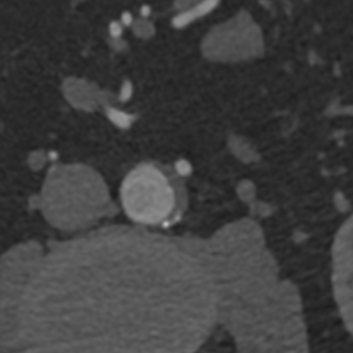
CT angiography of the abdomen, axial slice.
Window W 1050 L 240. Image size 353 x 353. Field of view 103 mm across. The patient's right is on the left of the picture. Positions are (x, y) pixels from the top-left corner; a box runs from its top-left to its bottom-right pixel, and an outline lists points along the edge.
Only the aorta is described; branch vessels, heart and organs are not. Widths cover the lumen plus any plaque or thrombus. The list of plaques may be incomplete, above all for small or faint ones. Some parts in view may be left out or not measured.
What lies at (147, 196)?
Contrast-filled lumen of the abdominal aorta.
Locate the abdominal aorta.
Outline (139, 165) (166, 167) (181, 184) (183, 212) (169, 224) (137, 222) (124, 207) (122, 184).
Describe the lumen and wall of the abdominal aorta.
Contrast-filled lumen: outline (139, 165) (153, 165) (174, 191) (167, 222) (137, 222) (122, 203) (122, 184), about 220 HU. Non-calcified wall material: (179, 191), along the left wall.
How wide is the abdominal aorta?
Diameter about 18 mm.
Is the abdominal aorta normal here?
Not aneurysmal, dissected or narrowed.